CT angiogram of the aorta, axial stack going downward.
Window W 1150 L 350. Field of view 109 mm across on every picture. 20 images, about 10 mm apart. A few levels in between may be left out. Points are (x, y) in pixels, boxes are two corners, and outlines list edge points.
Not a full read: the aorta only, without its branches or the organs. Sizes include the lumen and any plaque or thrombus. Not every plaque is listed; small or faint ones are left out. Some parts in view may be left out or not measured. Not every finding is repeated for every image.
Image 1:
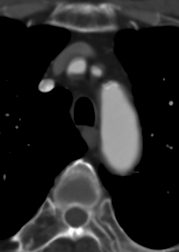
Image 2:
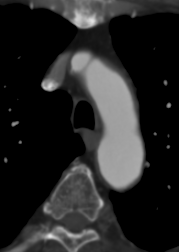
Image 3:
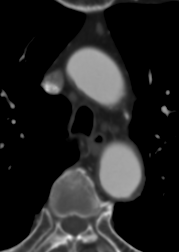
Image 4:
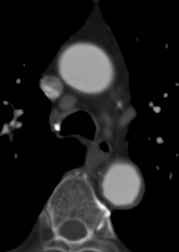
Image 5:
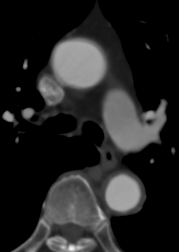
Image 1. Aortic arch outline (108, 80) (115, 81) (126, 96) (135, 114) (139, 132) (137, 157) (132, 165) (121, 173) (109, 169) (107, 160) (101, 150) (101, 87): single lumen, without aneurysm or stenosis, seen along its length, about 24 mm in width.
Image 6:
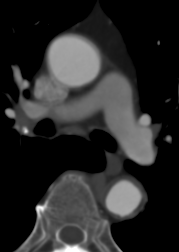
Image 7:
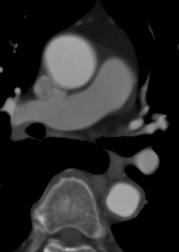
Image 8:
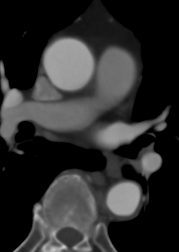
Image 7. Ascending aorta outline (62, 35) (81, 37) (90, 45) (95, 54) (96, 65) (93, 73) (86, 83) (78, 87) (58, 87) (47, 77) (47, 69) (44, 64) (46, 47) (54, 38): no aneurysm, dissection or stenosis, diameter about 33 mm. Descending aorta outline (116, 183) (129, 184) (139, 193) (138, 205) (129, 216) (121, 216) (114, 213) (106, 204) (109, 190): not aneurysmal, dissected or narrowed, about 21 mm across.
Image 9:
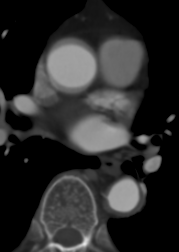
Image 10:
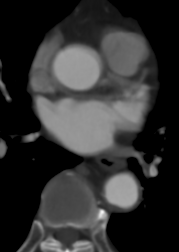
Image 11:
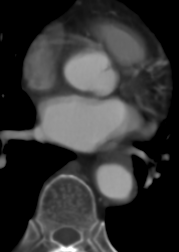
Image 9. Proximal ascending aorta outline (65, 40) (73, 40) (84, 45) (96, 58) (95, 76) (88, 85) (76, 91) (58, 89) (47, 77) (47, 56) (57, 43): not aneurysmal, dissected or narrowed, 32 x 31 mm. Descending aorta outline (124, 178) (132, 179) (137, 184) (139, 191) (138, 202) (128, 211) (113, 209) (107, 199) (111, 187): single lumen, without aneurysm or stenosis, diameter about 20 mm.
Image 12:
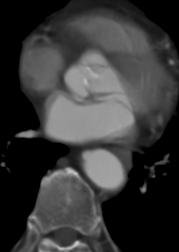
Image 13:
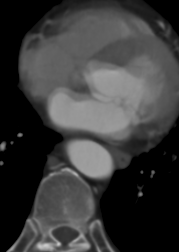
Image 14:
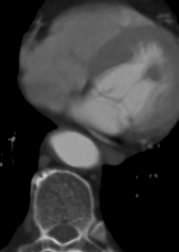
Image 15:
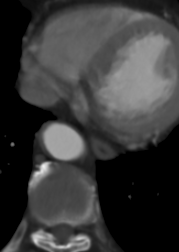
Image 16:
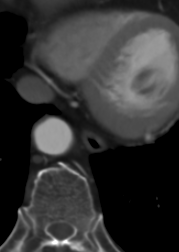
Image 14. Descending aorta outline (63, 131) (75, 131) (93, 142) (98, 150) (98, 161) (88, 167) (72, 166) (63, 161) (49, 142) (49, 138) (53, 134): single lumen, without aneurysm or stenosis, short axis about 20 mm (oblique cut).
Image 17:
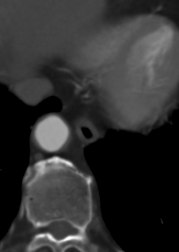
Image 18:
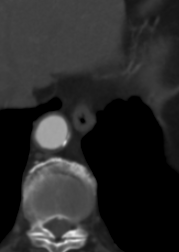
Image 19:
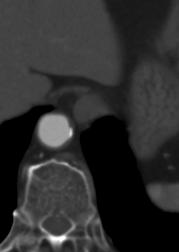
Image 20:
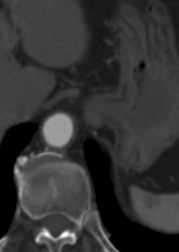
Image 18. Aorta outline (48, 116) (62, 117) (69, 131) (67, 142) (59, 148) (43, 148) (35, 139) (35, 131) (38, 124): single lumen, without aneurysm or stenosis, about 21 mm across. Wall calcification: (64, 142), on the left posterior side.
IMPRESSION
No aneurysm, dissection or stenosis on these images. Atherosclerosis, with calcified plaque and non-calcified plaque or thrombus.